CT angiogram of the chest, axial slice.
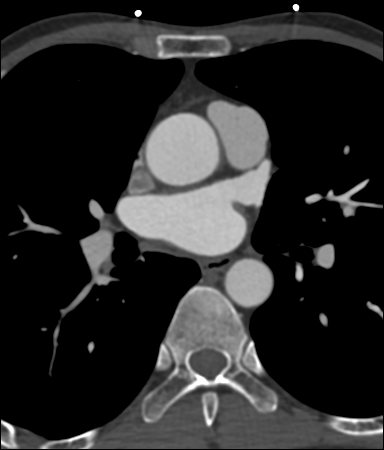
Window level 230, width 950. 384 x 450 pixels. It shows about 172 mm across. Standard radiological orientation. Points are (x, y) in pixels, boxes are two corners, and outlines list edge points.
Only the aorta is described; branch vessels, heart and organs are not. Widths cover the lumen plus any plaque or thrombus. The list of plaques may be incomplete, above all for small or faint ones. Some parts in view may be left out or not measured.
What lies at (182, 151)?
Contrast-filled lumen of the proximal ascending aorta.
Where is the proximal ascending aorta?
(146, 114)-(218, 185).
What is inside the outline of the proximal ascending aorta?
Contrast-filled lumen: near 420 HU.
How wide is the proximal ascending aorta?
33 x 32 mm.
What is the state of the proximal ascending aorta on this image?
Not aneurysmal, dissected or narrowed.
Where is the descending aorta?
(225, 258)-(272, 306).
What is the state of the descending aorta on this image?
No aneurysm, dissection or stenosis.
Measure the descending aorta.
22 x 21 mm.
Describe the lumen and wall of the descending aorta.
Contrast-filled lumen: about 390 HU.